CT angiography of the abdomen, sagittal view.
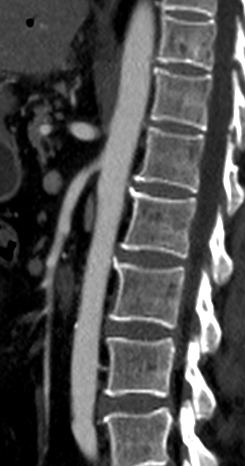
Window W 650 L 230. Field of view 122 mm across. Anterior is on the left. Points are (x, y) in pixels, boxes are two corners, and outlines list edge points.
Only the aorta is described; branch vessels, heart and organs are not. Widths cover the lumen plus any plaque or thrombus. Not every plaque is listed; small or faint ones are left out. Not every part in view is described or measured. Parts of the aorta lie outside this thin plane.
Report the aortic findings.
[{"segment": "aorta from the descending thoracic part to the abdominal part", "location": "outline (139, 8) (147, 8) (151, 21) (146, 96) (127, 164) (101, 295) (90, 415) (93, 431) (74, 431) (76, 330) (73, 328) (82, 311) (85, 276) (97, 232) (98, 185) (102, 175) (100, 160) (105, 154) (119, 106) (124, 53)", "finding": "not aneurysmal, dissected or narrowed", "size": "only partly in this plane"}]